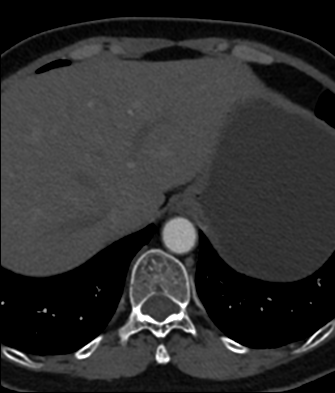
Transverse CT angiography image through the aorta.
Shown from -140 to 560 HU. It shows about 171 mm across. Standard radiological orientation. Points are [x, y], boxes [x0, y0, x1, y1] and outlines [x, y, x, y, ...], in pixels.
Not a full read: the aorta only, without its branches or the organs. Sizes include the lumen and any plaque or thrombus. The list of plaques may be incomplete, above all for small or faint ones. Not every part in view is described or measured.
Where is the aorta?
[161, 217, 195, 252].
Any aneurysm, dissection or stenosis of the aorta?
No aneurysm, dissection or stenosis.
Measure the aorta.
Measuring 18 by 18 mm.
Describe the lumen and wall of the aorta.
Contrast-filled lumen: about 300 HU.